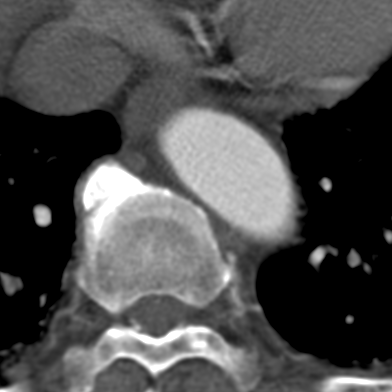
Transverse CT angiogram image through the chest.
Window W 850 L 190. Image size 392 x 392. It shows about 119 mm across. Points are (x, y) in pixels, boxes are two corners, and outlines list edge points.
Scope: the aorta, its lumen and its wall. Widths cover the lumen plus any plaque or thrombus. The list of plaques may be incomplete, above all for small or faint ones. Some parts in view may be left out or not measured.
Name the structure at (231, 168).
Patent lumen of the descending thoracic aorta.
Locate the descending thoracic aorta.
(162, 110)-(289, 235).
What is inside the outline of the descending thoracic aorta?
Patent lumen: near 400 HU.
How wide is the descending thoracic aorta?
Cut lengthwise, about 26 mm wide.
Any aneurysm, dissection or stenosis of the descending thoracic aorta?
No aneurysm, dissection or stenosis.